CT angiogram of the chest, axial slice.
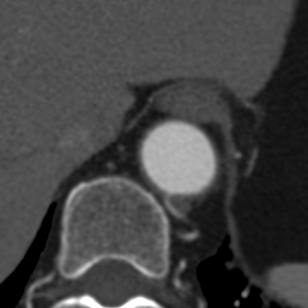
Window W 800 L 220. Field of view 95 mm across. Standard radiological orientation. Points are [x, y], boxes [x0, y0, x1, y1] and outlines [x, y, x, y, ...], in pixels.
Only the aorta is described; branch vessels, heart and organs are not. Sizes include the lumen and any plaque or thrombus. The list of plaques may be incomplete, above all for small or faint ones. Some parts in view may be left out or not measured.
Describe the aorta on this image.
Descending thoracic aorta: outline [166, 121, 195, 126, 210, 141, 214, 174, 210, 187, 196, 201, 175, 201, 161, 196, 148, 183, 142, 164, 142, 143]
- finding: single lumen, without aneurysm or stenosis
- size: 26 x 22 mm